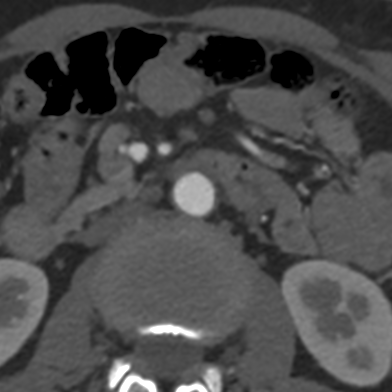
CT angiography of the abdomen, axial slice.
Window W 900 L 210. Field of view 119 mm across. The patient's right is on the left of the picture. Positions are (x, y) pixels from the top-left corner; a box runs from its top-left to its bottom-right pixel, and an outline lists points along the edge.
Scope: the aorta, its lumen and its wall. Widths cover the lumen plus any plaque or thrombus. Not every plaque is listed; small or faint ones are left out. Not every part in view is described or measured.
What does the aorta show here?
[{"segment": "abdominal aorta", "location": "(174, 173)-(213, 214)", "finding": "single lumen, without aneurysm or stenosis", "size": "about 13 mm across", "lumen": "about 380 HU"}]